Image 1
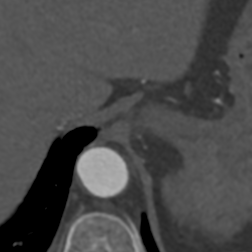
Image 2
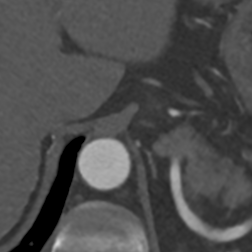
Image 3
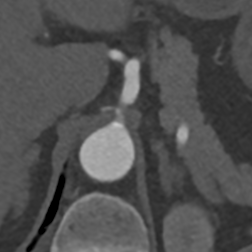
Consecutive axial CT angiogram images running from head to feet.
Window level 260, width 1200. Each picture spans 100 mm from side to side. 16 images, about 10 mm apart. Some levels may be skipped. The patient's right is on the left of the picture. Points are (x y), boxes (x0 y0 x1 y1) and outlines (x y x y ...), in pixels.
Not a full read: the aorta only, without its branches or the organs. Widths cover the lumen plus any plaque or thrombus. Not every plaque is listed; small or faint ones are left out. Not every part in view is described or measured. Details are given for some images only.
Image 2. Aorta outline (101 139 116 140 125 149 128 159 127 174 116 185 108 188 91 185 79 168 82 151 95 140): not aneurysmal, dissected or narrowed, 20 x 20 mm.
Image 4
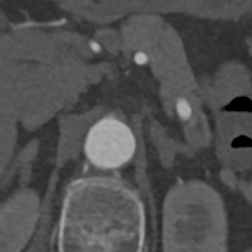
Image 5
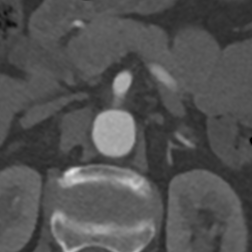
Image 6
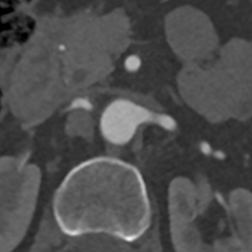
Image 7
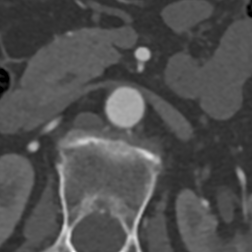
Image 7. Abdominal aorta outline (119 88 135 90 142 98 140 117 130 126 116 124 107 113 107 101): no aneurysm, dissection or stenosis, measuring 16 by 14 mm.
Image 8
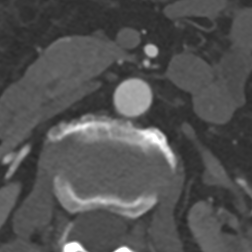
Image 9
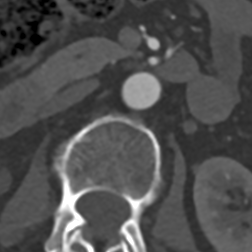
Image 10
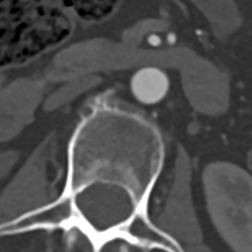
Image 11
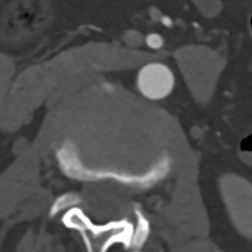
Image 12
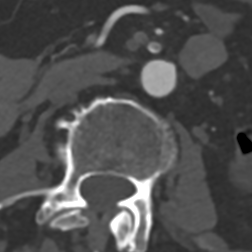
Image 12. Abdominal aorta outline (152 61 164 61 174 68 172 87 163 94 152 94 143 84 143 70): not aneurysmal, dissected or narrowed, measuring 14 by 13 mm.
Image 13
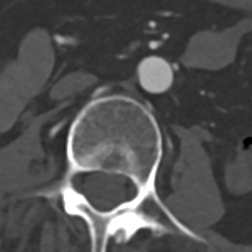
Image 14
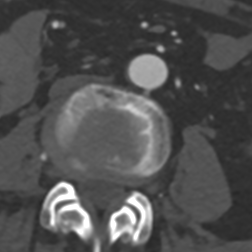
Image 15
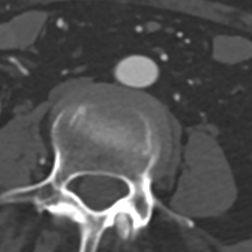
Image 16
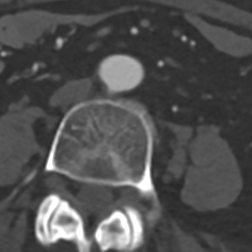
Image 13. Abdominal aorta outline (148 58 162 59 169 66 171 80 162 90 148 90 141 83 140 64): no aneurysm, dissection or stenosis, diameter about 13 mm.
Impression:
No aneurysm, dissection or stenosis on these images.